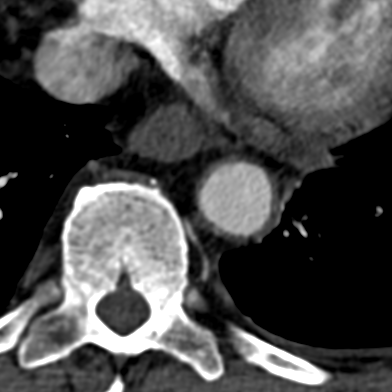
CT angiogram of the chest, axial slice.
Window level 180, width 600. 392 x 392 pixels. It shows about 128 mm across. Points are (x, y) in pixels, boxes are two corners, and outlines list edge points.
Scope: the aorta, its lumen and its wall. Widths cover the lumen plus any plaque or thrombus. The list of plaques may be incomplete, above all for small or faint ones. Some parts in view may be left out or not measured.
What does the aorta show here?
Descending aorta (200, 163)-(269, 238): no aneurysm, dissection or stenosis, measuring 25 by 23 mm.